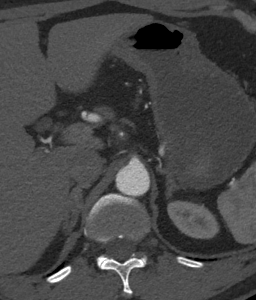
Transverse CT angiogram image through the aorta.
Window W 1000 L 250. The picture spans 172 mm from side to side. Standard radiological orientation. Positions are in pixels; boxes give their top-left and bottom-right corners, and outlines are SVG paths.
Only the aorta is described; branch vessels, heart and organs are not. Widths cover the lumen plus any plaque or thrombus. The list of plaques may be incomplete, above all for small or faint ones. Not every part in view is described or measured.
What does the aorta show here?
Aorta x1=116 y1=161 x2=148 y2=195: single lumen, without aneurysm or stenosis, 23 x 22 mm. Patent lumen: near 420 HU.